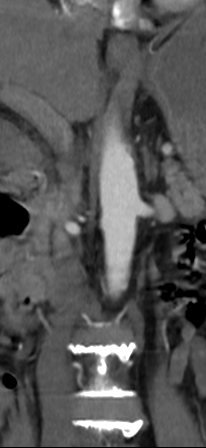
CT angiography of the abdomen, coronal view.
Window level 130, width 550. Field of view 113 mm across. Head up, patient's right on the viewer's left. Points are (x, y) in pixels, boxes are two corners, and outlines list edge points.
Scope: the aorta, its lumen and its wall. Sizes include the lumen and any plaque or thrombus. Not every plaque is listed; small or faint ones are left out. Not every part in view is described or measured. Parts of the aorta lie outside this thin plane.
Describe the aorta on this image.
Abdominal aorta outline (109, 135) (118, 135) (124, 145) (124, 150) (132, 159) (137, 197) (149, 209) (147, 212) (139, 212) (134, 218) (133, 244) (123, 285) (118, 290) (112, 290) (110, 286) (106, 236) (102, 228) (103, 206) (100, 174) (103, 164) (103, 150) (108, 144) (106, 138): not aneurysmal, dissected or narrowed, greatest width here about 20 mm.